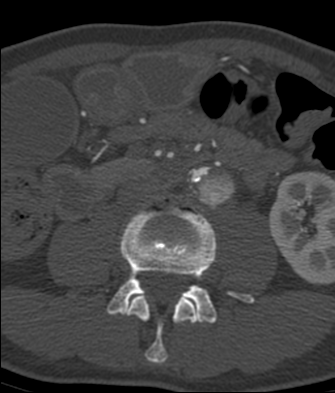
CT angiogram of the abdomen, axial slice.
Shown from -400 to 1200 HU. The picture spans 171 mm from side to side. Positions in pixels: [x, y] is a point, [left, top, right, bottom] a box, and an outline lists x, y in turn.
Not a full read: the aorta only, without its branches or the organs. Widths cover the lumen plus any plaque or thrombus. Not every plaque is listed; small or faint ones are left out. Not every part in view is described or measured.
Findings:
Abdominal aorta [189, 166, 232, 206]: dissected, with a true and a false lumen, measuring 25 by 17 mm. True lumen: outline [202, 166, 209, 168, 206, 175, 194, 177, 192, 181, 189, 180, 192, 176, 189, 171, 198, 169, 200, 172], along the right anterior wall; outline [210, 178, 212, 179, 210, 184, 200, 192, 197, 186, 205, 179], on the right side. False lumen: [212, 196], along the left posterior wall, about 340 HU.
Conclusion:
Dissection of the abdominal aorta.